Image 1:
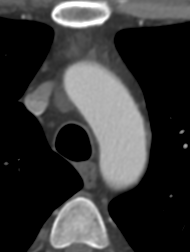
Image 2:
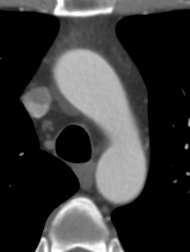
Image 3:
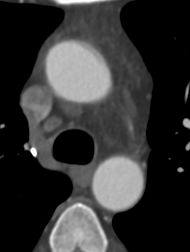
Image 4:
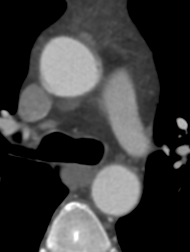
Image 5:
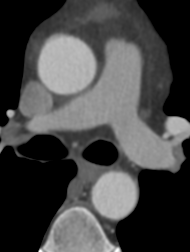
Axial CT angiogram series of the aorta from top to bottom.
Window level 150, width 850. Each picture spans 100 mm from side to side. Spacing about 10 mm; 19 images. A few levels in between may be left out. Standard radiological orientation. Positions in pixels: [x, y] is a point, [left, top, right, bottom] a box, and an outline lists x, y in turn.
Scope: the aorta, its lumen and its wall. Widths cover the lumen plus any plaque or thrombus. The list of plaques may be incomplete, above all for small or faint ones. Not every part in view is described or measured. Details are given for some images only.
Image 3. Ascending aorta [47, 42, 109, 102]: not aneurysmal, dissected or narrowed, about 29 mm wide, cut at a slant. Descending thoracic aorta [94, 157, 142, 209]: single lumen, without aneurysm or stenosis, about 27 mm across.
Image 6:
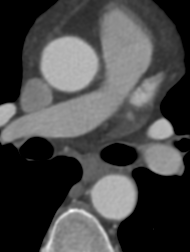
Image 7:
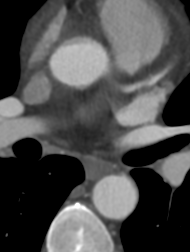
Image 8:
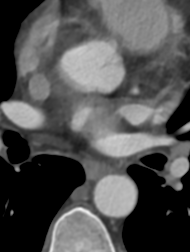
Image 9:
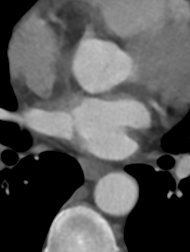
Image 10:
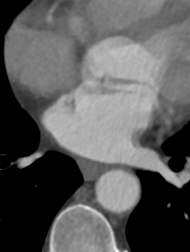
Image 9. Proximal ascending aorta [73, 39, 133, 91]: not aneurysmal, dissected or narrowed, about 27 mm wide, cut at a slant. Descending thoracic aorta [96, 174, 136, 213]: no aneurysm, dissection or stenosis, measuring 22 by 21 mm.
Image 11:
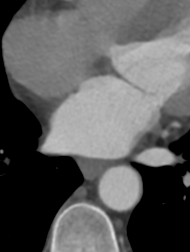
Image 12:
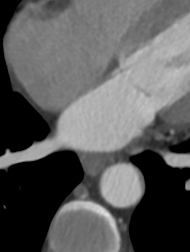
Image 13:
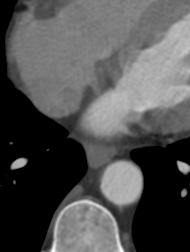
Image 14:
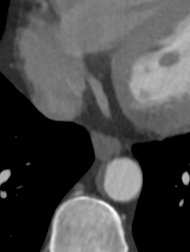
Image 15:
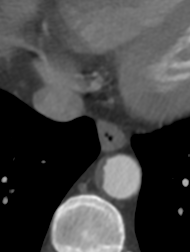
Image 11. Descending thoracic aorta [100, 167, 138, 208]: single lumen, without aneurysm or stenosis, about 22 mm across.
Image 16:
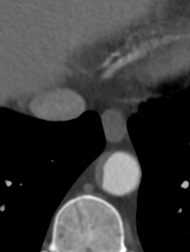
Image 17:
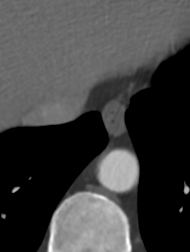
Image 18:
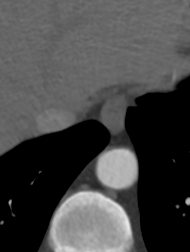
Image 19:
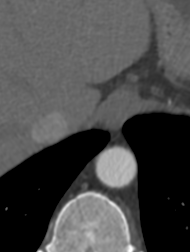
Image 17. Descending thoracic aorta [96, 149, 137, 190]: no aneurysm, dissection or stenosis, about 22 mm across.
Impression:
No aneurysm, dissection or stenosis on these images. Atherosclerosis, with non-calcified plaque or thrombus.